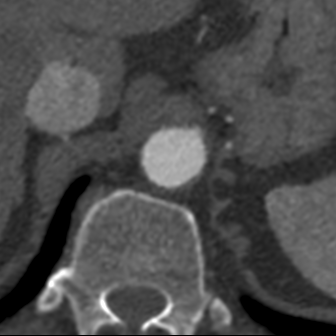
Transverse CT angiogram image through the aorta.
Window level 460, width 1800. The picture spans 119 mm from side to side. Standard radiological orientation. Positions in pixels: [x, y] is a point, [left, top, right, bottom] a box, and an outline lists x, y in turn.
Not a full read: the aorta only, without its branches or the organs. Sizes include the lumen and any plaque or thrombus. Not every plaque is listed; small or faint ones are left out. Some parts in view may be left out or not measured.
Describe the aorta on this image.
Aorta: [141, 127, 204, 187]
- finding: no aneurysm, dissection or stenosis
- size: measuring 24 by 21 mm
- contrast-filled lumen: about 770 HU